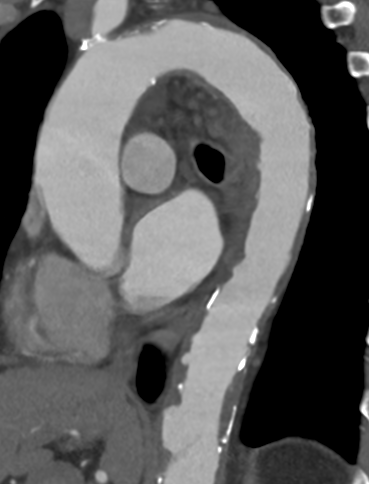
Oblique sagittal (candy-cane) CT angiography reformat of the thoracic aorta.
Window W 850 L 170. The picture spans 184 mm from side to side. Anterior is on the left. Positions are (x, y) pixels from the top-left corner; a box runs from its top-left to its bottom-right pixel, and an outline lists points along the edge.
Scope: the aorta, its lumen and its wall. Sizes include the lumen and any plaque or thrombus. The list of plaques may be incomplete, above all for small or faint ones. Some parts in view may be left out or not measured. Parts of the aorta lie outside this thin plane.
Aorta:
Aorta from the ascending part to the descending thoracic part (35, 13)-(315, 483): mildly dilated, greatest width here about 41 mm. Non-calcified wall material: outline (203, 300) (207, 303) (202, 325) (192, 337) (190, 350) (184, 353) (180, 360) (187, 366) (186, 379) (177, 384) (181, 402) (164, 409) (165, 399) (173, 386) (171, 379) (175, 376) (175, 361) (185, 346) (185, 338) (190, 332) (193, 319) (198, 316) (197, 311) (201, 308); outline (183, 13) (199, 15) (204, 13) (221, 18) (260, 41) (267, 51) (262, 51) (249, 38) (240, 33) (217, 28) (204, 22) (195, 23) (171, 18) (172, 15); outline (236, 372) (243, 374) (240, 379) (242, 387) (238, 389) (236, 401) (228, 414) (230, 416) (226, 421) (226, 433) (218, 436) (221, 404) (227, 387) (234, 388) (232, 384). Wall calcification: (84, 46); (214, 296); (224, 440); (241, 365); (252, 339); (308, 206).
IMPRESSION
Mild dilatation of the ascending aorta, aortic arch and descending aorta. Calcified plaque and non-calcified plaque or thrombus.